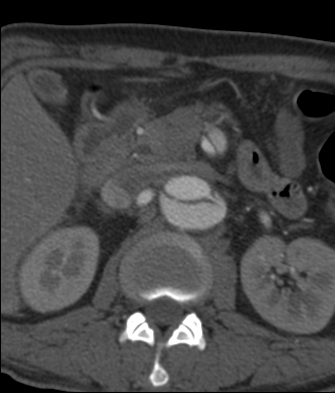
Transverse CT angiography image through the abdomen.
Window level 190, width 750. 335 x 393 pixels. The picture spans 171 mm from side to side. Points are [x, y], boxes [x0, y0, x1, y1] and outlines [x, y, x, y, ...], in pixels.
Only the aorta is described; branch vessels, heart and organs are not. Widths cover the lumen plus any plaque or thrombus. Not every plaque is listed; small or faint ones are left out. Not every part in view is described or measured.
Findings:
Abdominal aorta [161, 177, 224, 227]: dissected, with a true and a false lumen, short axis about 26 mm (oblique cut). True lumen: outline [181, 177, 195, 177, 205, 182, 210, 196, 202, 195, 199, 198, 183, 199, 170, 194, 165, 186, 173, 178], on the anterior side. False lumen: outline [162, 197, 188, 206, 207, 203, 208, 207, 219, 207, 218, 203, 220, 202, 224, 206, 224, 214, 215, 223, 206, 227, 181, 227, 171, 222, 166, 216, 162, 207], on the posterior side, near 250 HU.
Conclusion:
Dissection of the abdominal aorta.